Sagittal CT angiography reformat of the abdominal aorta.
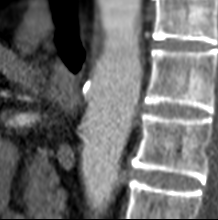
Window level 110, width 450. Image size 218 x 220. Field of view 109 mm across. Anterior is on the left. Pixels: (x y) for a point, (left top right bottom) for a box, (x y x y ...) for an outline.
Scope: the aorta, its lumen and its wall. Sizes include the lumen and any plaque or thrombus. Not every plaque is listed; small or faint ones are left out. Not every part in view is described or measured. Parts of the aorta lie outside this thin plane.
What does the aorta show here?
Aorta from the descending thoracic part to the abdominal part: (81 0 147 209)
- finding: no dissection or stenosis seen; the true width is hard to judge on this cut
- size: greatest width here about 28 mm
- non-calcified plaque or thrombus: (97 48); (141 36)
- calcified plaque: (86 86)